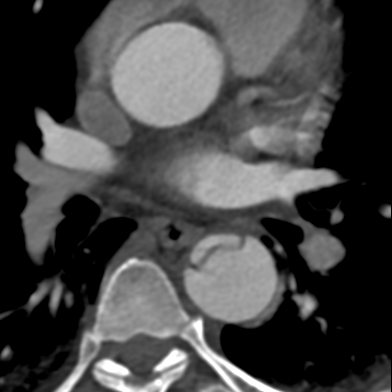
Transverse CT angiogram image through the chest.
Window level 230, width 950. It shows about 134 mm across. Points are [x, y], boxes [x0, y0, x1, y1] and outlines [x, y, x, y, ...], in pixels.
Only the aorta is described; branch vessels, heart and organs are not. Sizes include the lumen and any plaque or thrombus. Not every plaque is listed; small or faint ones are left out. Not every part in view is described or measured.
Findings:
Ascending aorta outline [170, 22, 192, 26, 213, 42, 221, 53, 221, 77, 215, 97, 197, 115, 177, 125, 151, 125, 133, 117, 121, 105, 113, 91, 111, 67, 113, 59, 136, 36]: not aneurysmal, dissected or narrowed, short axis about 34 mm (oblique cut).
Descending aorta outline [213, 235, 254, 239, 272, 261, 276, 288, 268, 304, 252, 318, 225, 320, 211, 316, 187, 292, 185, 270, 191, 263, 191, 255, 203, 239]: dissection, with two lumens, measuring 32 by 30 mm. True lumen: [205, 244], along the right anterior wall. False lumen: [235, 284], about 340 HU.
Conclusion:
Dissection of the descending aorta. The ascending aorta is spared here and on the rest of the scan: Stanford type B.